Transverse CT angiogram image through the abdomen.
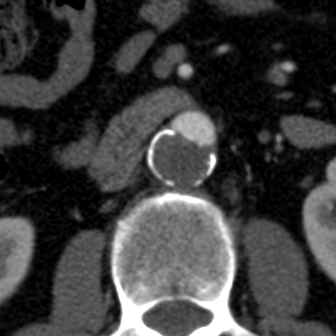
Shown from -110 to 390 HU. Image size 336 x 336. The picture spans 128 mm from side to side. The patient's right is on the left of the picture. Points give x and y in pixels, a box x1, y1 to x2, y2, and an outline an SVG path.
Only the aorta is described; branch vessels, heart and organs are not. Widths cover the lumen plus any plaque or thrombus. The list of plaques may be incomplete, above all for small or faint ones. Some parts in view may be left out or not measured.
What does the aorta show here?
Abdominal aorta: x1=145 y1=112 x2=214 y2=185
- finding: dissection
- size: measuring 30 by 25 mm
- true lumen: outline M188 112H197L209 121L213 127V140L210 143L188 139L172 127L179 115Z, along the left anterior wall
- non-calcified wall material: outline M177 132L188 140L204 143L207 152V165L202 176H193L184 185L165 178L152 158V150L158 149L159 139L162 136L170 138Z, on the posterior side
- calcified plaque: (x=170, y=132), along the right anterior wall; (x=213, y=160), along the left wall